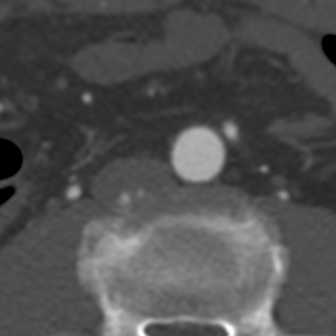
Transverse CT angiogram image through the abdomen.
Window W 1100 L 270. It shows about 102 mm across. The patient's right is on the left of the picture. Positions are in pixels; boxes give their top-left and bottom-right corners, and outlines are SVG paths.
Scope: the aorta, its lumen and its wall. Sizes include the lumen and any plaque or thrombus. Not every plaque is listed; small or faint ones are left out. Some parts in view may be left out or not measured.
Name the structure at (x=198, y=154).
Lumen of the abdominal aorta.
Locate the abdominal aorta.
x1=173 y1=127 x2=223 y2=181.
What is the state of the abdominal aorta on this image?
Not aneurysmal, dissected or narrowed.
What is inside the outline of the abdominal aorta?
Lumen: about 460 HU.
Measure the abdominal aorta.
Diameter about 16 mm.